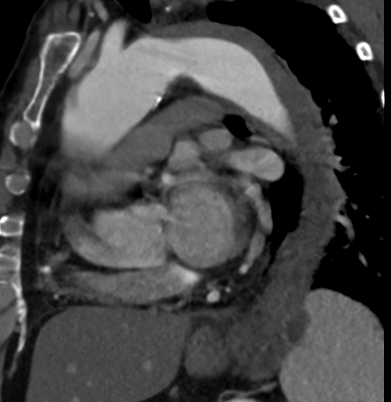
Oblique sagittal (candy-cane) CT angiogram reformat of the thoracic aorta.
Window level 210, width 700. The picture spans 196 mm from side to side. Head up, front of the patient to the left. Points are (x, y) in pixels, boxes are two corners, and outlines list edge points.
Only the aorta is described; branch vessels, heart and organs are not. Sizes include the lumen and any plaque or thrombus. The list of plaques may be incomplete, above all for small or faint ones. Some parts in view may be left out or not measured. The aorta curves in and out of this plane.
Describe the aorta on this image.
Aorta from the ascending part to the arch: outline (134, 42) (138, 49) (153, 111) (142, 116) (119, 139) (110, 146) (106, 146) (105, 149) (85, 146) (80, 140) (68, 137) (64, 129) (67, 104) (77, 98) (77, 88) (95, 67) (100, 54) (104, 50) (131, 45)
- finding: single lumen, without dissection or stenosis; this cut does not show the true width
- size: cut off-center by this plane
Aorta from the arch to the descending thoracic part: (133, 21)-(336, 333)
- finding: non-enhancing wall thickening beside a narrowed lumen
- size: greatest width here about 37 mm
- patent lumen: (226, 69)
- wall thickening: (301, 255), near 30 HU
- calcified plaque: (158, 99)